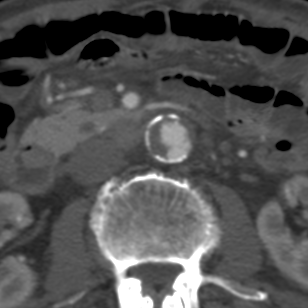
Transverse CT angiography image through the abdomen.
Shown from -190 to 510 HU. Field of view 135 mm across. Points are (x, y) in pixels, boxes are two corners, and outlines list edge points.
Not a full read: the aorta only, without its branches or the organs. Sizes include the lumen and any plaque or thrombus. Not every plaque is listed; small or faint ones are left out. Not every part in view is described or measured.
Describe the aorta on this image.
[{"segment": "abdominal aorta", "location": "(145, 111)-(194, 163)", "finding": "non-enhancing wall thickening beside a narrowed lumen", "size": "diameter about 23 mm", "patent lumen": "(173, 135), taking 30% of the vessel's area", "wall thickening": "outline (165, 115) (170, 117) (173, 123) (163, 123) (160, 130) (162, 142) (170, 146) (168, 152) (163, 154) (151, 149) (149, 136) (152, 125), on the right side; outline (180, 117) (185, 118) (193, 128) (194, 145) (191, 151) (189, 141) (184, 135) (186, 129) (178, 123), on the left side", "calcified plaque": "(158, 118), along the right anterior wall"}]